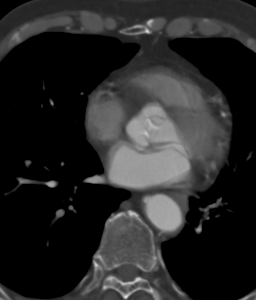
Transverse CT angiography image through the chest.
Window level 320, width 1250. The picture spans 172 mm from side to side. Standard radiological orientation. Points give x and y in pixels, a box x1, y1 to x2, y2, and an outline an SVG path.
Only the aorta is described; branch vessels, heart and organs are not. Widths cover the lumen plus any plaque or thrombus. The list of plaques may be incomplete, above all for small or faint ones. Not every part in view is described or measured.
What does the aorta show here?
Descending thoracic aorta x1=144 y1=194 x2=181 y2=231: not aneurysmal, dissected or narrowed, short axis about 21 mm (oblique cut).